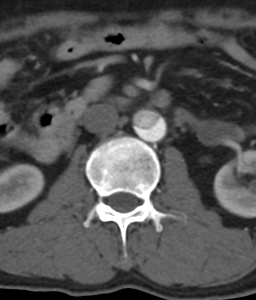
CT angiography of the abdomen, axial slice.
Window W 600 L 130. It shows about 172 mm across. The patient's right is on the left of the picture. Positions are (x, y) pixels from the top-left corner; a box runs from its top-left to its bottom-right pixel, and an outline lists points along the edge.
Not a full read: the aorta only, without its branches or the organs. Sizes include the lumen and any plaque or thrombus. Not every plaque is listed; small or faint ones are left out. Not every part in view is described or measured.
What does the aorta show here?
Abdominal aorta outline (141, 111) (154, 112) (163, 119) (165, 122) (165, 133) (160, 139) (156, 141) (146, 141) (135, 131) (134, 117): dissection, measuring 23 by 20 mm. True lumen: (146, 119), on the right anterior side, near 220 HU. False lumen: outline (162, 119) (165, 122) (165, 133) (156, 141) (143, 140) (135, 131) (136, 126) (149, 128) (154, 126) (158, 120), on the left posterior side, about 340 HU.